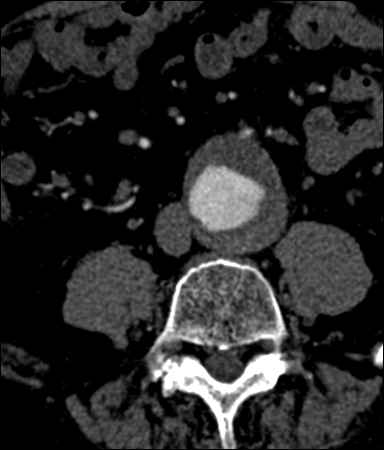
Axial CT angiogram image of the abdomen.
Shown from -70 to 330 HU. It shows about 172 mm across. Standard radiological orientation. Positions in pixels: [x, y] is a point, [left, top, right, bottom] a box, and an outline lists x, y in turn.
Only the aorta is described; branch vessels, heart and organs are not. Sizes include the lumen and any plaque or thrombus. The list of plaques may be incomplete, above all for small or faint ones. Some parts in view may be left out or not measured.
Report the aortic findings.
Abdominal aorta: [185, 137, 285, 255]
- finding: aneurysmal dilatation
- size: measuring 54 by 43 mm
- lumen: [233, 199], near 190 HU
- non-calcified plaque or thrombus: [268, 222], around most of the circumference